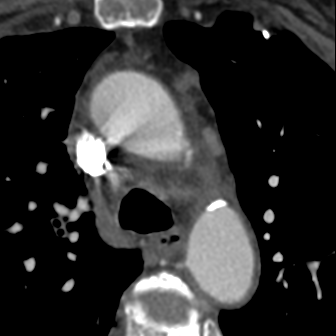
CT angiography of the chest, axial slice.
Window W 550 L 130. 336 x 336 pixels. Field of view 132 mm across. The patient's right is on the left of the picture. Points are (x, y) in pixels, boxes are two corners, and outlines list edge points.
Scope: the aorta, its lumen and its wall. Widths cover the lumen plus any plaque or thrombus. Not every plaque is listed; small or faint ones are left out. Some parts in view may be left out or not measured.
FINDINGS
Ascending aorta (93, 73)-(185, 156): single lumen, without aneurysm or stenosis, about 28 mm wide, cut at a slant.
Descending thoracic aorta (185, 201)-(260, 307): not aneurysmal, dissected or narrowed, short axis about 29 mm (oblique cut). Contrast-filled lumen: (220, 257). Non-calcified plaque or thrombus: outline (232, 206) (241, 209) (258, 238) (260, 285) (248, 304) (219, 307) (193, 288) (186, 278) (185, 267) (189, 268) (203, 291) (220, 301) (229, 303) (244, 295) (253, 274) (253, 253), on the left posterior side. Wall calcification: (217, 204), on the anterior side.
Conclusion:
No aneurysm, dissection or stenosis here. Atherosclerosis, with calcified and non-calcified wall material.